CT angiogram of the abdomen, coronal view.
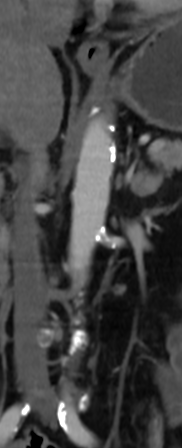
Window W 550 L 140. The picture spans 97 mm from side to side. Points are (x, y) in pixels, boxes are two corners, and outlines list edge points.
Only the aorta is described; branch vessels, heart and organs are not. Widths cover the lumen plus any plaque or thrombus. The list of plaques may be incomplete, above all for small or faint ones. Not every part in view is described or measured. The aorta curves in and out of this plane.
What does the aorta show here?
Abdominal aorta outline (92, 121) (103, 121) (113, 128) (108, 134) (115, 151) (112, 188) (103, 213) (106, 240) (97, 240) (92, 245) (86, 273) (82, 277) (72, 277) (75, 276) (70, 263) (75, 166) (86, 129): no aneurysm, dissection or stenosis, greatest width here about 19 mm. Wall calcification: (97, 238); (102, 229); (112, 128); (113, 157).